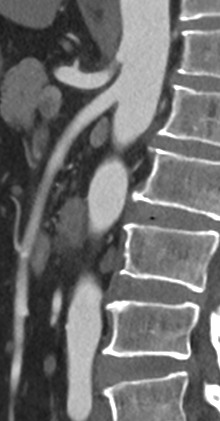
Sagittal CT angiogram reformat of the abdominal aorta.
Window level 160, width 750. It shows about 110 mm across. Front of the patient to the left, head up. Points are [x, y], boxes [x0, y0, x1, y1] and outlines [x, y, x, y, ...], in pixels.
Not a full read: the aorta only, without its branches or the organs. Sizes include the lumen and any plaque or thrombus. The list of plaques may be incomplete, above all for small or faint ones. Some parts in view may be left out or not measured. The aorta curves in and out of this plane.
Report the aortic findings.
Aorta from the descending thoracic part to the abdominal part: outline [121, 0, 167, 0, 168, 19, 167, 53, 155, 109, 145, 129, 127, 141, 116, 139, 114, 125, 120, 102, 115, 98, 115, 83, 122, 73, 123, 66, 117, 60, 117, 53, 124, 35]
- finding: single lumen, without aneurysm or stenosis
- size: greatest width here about 24 mm
Abdominal aorta: outline [109, 162, 119, 162, 123, 167, 127, 181, 124, 200, 117, 216, 108, 226, 102, 230, 93, 230, 89, 202, 91, 183, 102, 166]
- finding: single lumen, without aneurysm or stenosis
- size: greatest width here about 18 mm
Abdominal aorta: outline [84, 279, 90, 279, 100, 295, 98, 300, 100, 328, 89, 368, 70, 368, 66, 324, 78, 286]
- finding: single lumen, without aneurysm or stenosis
- size: up to about 16 mm wide on this picture
Left iliac artery: outline [70, 369, 89, 369, 90, 396, 87, 399, 69, 398]
- finding: not aneurysmal, dissected or narrowed